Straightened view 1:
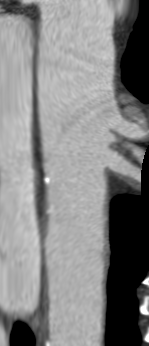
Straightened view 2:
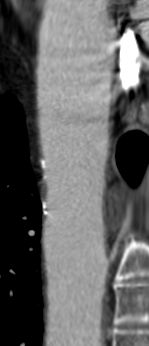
Straightened (curved planar) CT angiography reformats of the aorta in two planes at right angles.
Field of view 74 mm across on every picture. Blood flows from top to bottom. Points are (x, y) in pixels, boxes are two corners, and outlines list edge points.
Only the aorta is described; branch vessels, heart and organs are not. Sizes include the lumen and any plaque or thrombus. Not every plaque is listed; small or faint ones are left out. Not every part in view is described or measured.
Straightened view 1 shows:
Aorta from the ascending part to the descending thoracic part outline (21, 0) (108, 0) (114, 11) (112, 85) (116, 106) (123, 119) (110, 144) (112, 151) (105, 169) (101, 345) (45, 345) (49, 340) (50, 301) (44, 247) (49, 218) (37, 84) (41, 12) (36, 3): mild dilatation in the arch, up to about 39 mm wide on this picture. Wall calcification: (47, 180).
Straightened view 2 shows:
Aorta from the ascending part to the descending thoracic part outline (42, 0) (109, 2) (107, 11) (110, 14) (107, 16) (112, 22) (115, 54) (101, 208) (104, 252) (108, 258) (101, 300) (101, 345) (46, 345) (49, 302) (42, 241) (42, 204) (47, 191) (40, 163) (36, 73): mild dilatation in the arch, greatest width here about 38 mm. Wall calcification: (43, 162); (45, 212).
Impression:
Mild dilatation of the aortic arch. Atherosclerosis, with aortic wall calcification.